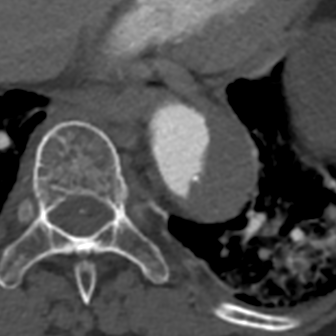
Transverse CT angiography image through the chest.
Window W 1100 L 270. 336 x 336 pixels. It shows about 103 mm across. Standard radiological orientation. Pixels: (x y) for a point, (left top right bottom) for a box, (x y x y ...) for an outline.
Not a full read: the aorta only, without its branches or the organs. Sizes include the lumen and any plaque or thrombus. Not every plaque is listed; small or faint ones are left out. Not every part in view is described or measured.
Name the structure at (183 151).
True lumen of the descending thoracic aorta.
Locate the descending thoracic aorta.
(151 99 252 218).
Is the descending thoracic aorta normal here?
Dissection.
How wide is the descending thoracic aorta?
About 29 mm wide, cut at a slant.
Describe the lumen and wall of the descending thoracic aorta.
True lumen: (183 151), on the right anterior side, about 530 HU. False lumen: outline (193 99 204 99 230 114 248 141 252 176 246 195 221 218 197 218 179 204 180 199 191 195 195 199 203 191 201 178 207 174 210 128 203 114 190 104), on the left posterior side, about 90 HU.